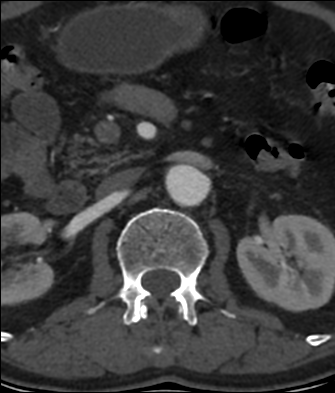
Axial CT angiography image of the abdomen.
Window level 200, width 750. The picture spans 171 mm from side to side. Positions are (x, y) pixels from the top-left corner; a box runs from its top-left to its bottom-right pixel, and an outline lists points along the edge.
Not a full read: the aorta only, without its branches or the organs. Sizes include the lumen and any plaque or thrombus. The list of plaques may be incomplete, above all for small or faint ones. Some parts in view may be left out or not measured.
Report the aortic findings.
Abdominal aorta: (165, 165)-(210, 205)
- finding: not aneurysmal, dissected or narrowed
- size: measuring 24 by 20 mm
- lumen: near 320 HU